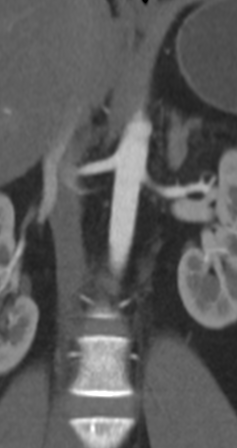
Coronal CT angiography reformat of the abdominal aorta.
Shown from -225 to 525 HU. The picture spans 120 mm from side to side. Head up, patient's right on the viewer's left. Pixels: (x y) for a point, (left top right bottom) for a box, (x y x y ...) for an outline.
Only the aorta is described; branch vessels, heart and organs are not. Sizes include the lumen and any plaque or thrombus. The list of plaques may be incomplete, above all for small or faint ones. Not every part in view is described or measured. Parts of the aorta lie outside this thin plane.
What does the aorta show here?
Abdominal aorta outline (135 117 140 117 149 126 144 164 146 176 145 181 139 182 131 238 125 256 122 263 114 263 110 231 116 170 112 166 111 160 123 142 128 124): unremarkable, greatest width here about 16 mm.